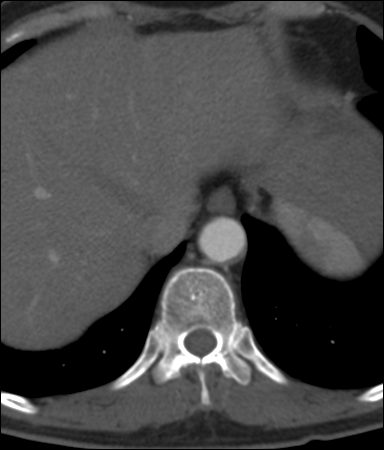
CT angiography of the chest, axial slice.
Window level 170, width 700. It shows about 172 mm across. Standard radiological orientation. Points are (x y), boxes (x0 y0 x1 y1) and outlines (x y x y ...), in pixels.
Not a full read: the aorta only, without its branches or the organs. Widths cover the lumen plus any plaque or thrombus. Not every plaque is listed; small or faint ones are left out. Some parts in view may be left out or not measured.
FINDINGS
Descending aorta (200 218 243 261): not aneurysmal, dissected or narrowed, about 20 mm across. Patent lumen: about 270 HU.
Conclusion:
No aneurysm, dissection or stenosis here.